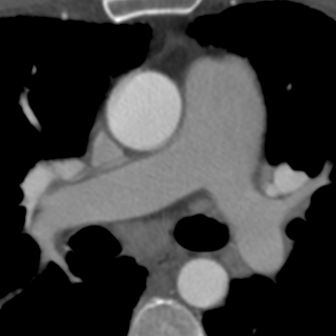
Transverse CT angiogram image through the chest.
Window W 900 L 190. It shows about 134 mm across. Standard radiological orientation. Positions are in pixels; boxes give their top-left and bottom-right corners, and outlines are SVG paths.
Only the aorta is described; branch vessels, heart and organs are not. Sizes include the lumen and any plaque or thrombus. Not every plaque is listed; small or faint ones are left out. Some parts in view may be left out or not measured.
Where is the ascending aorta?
x1=107 y1=72 x2=180 y2=150.
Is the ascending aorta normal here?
Not aneurysmal, dissected or narrowed.
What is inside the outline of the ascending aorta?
Lumen: near 390 HU.
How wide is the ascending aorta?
About 31 mm across.
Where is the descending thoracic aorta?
x1=178 y1=259 x2=226 y2=307.
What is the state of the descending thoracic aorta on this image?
Normal.
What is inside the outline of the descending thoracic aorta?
Lumen: about 380 HU.
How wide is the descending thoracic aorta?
Measuring 20 by 20 mm.